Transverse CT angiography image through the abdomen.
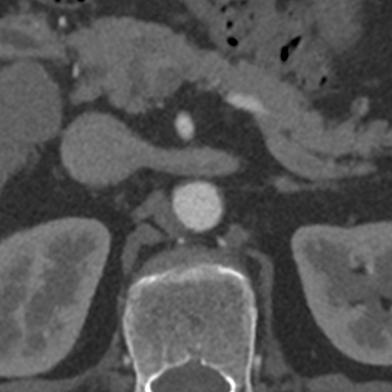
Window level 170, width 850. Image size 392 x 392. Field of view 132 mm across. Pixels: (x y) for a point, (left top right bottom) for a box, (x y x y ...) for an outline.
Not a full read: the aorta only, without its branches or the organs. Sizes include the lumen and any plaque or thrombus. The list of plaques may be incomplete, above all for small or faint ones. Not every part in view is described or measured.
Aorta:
Abdominal aorta (176 184 217 227): single lumen, without aneurysm or stenosis, about 15 mm across. Contrast-filled lumen: near 310 HU.
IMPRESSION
No aneurysm, dissection or stenosis here.